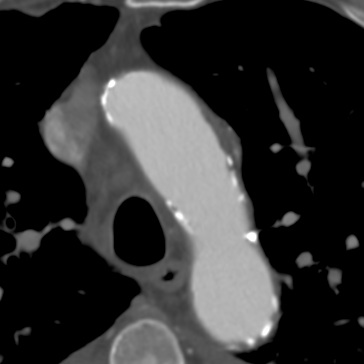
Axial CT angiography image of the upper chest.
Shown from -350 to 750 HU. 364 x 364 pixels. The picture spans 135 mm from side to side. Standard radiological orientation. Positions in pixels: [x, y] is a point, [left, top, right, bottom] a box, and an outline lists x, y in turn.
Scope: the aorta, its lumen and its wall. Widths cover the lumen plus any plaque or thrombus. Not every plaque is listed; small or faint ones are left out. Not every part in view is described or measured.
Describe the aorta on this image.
Aortic arch: outline [130, 72, 152, 72, 179, 86, 230, 157, 245, 195, 246, 222, 255, 231, 255, 250, 277, 294, 272, 326, 253, 345, 228, 349, 204, 327, 191, 290, 193, 241, 123, 133, 105, 121, 101, 89, 115, 75]
- finding: wall partly thickened by plaque
- size: seen along its length, about 30 mm in width
- calcified plaque: [111, 83]; [179, 215]; [234, 181]; [250, 341]; [251, 236]; [265, 331]